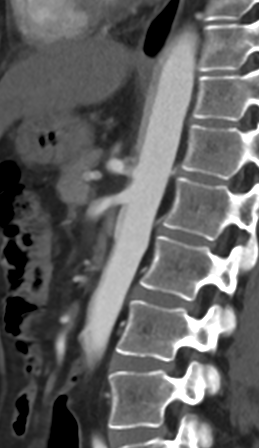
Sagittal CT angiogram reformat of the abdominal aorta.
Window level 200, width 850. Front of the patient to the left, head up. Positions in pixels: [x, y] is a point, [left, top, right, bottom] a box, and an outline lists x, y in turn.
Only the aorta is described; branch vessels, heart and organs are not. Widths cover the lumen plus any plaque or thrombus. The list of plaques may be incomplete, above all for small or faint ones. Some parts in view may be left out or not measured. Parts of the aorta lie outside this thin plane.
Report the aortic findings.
Aorta from the diaphragm to the abdominal part outline [184, 41, 190, 43, 193, 55, 191, 87, 170, 172, 145, 248, 105, 342, 95, 350, 85, 332, 118, 242, 118, 217, 128, 208, 123, 201, 135, 179, 128, 172, 141, 160, 164, 67]: single lumen, without aneurysm or stenosis.